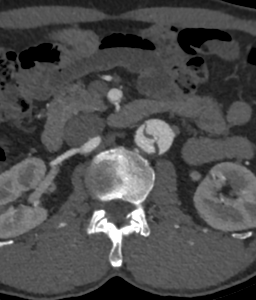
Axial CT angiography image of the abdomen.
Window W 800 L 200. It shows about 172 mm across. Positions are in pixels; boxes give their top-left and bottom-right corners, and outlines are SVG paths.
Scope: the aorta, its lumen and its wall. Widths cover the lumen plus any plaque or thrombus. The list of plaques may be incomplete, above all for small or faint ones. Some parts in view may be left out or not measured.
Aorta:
Abdominal aorta x1=136 y1=120 x2=172 y2=152: dissection, diameter about 23 mm. True lumen: (x=147, y=143), on the right posterior side. False lumen: (x=162, y=132), on the left anterior side, near 330 HU.
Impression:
Dissection of the abdominal aorta.